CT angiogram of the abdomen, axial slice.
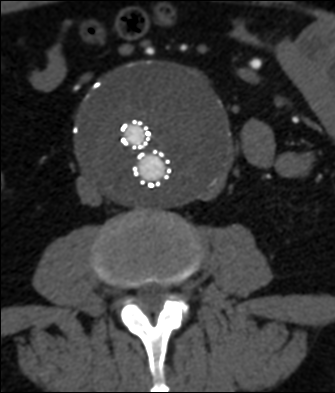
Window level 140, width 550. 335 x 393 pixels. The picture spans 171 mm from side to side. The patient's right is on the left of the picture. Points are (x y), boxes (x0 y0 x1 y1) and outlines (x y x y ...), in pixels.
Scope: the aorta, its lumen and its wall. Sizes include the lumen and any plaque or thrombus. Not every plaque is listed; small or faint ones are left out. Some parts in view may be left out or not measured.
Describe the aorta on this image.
Abdominal aorta: outline (134 60 162 60 183 64 196 71 214 93 226 117 227 155 218 178 214 184 197 197 177 205 131 206 102 193 90 179 81 156 79 122 85 98 97 81 122 64)
- finding: aneurysm
- size: measuring 78 by 75 mm
- lumen: (136 135); (152 167), on the posterior side
- non-calcified plaque or thrombus: (179 113), around most of the circumference, about 20 HU
- wall calcification: (96 85), along the right anterior wall
A stent is in place; its struts show as bright spots around the lumen.